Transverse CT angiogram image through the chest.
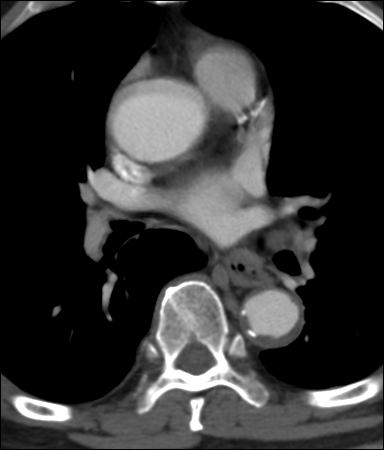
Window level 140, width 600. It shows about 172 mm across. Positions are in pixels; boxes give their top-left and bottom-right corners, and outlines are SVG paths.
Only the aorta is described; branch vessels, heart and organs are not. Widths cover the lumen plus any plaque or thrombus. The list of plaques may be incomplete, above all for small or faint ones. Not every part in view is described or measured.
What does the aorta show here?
Ascending aorta outline M145 89H161L197 96L203 102V125L200 132L185 150L175 156L158 161L138 159L124 150L114 137L113 114L117 107L133 92Z: single lumen, without aneurysm or stenosis, short axis about 32 mm (oblique cut).
Descending thoracic aorta outline M262 287H275L285 291L294 300L299 311V323L294 334L286 342L275 347L255 344L243 333L239 323V310L243 300L252 291Z: no aneurysm, dissection or stenosis, 27 x 27 mm. Lumen: outline M266 291L283 293L296 306L297 317L293 326L281 335L255 333L249 317L245 314V304L252 297Z. Non-calcified wall material: (x=245, y=327), on the right posterior side; outline M293 327H296L294 334L286 342L275 347H263L247 337V334H251L252 338L257 335L277 337Z, on the posterior side.